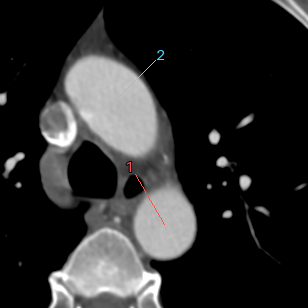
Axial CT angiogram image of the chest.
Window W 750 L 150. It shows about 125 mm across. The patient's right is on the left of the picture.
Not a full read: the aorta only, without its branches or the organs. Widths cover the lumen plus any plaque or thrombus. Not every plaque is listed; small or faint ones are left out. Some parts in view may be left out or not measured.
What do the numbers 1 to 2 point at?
1. Patent lumen of the descending aorta.
2. Patent lumen of the ascending aorta.
Normal aorta here.